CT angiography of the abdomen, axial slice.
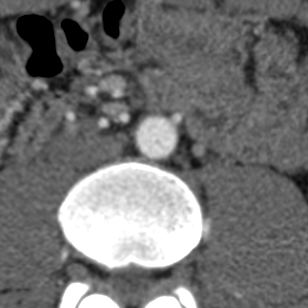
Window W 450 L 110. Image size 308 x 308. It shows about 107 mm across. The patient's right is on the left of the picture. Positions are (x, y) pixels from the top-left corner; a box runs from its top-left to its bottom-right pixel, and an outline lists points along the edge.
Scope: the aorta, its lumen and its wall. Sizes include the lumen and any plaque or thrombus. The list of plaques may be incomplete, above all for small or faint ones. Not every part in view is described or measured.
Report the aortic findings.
Abdominal aorta (136, 115)-(176, 159): normal, diameter about 15 mm. Lumen: about 250 HU.